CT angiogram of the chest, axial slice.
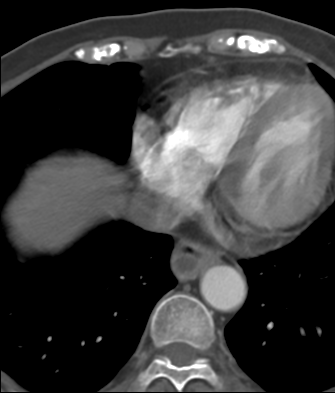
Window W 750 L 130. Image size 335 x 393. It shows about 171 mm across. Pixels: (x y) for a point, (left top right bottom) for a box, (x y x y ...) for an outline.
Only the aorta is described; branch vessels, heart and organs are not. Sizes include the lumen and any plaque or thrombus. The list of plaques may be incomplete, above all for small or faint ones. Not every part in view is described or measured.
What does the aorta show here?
Descending thoracic aorta (202 267 243 312): not aneurysmal, dissected or narrowed, 24 x 21 mm. Contrast-filled lumen: about 280 HU.